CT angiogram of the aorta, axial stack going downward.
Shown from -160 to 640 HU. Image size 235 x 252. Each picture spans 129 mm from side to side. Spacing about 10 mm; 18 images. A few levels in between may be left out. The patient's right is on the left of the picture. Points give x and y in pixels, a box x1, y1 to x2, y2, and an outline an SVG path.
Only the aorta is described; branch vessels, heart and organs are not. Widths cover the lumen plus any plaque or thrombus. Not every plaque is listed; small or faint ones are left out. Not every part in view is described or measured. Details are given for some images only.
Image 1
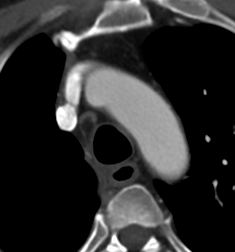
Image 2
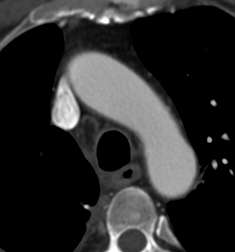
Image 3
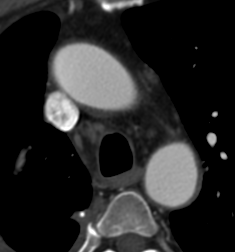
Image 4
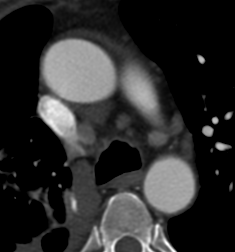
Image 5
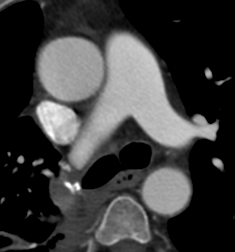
Image 4. Ascending aorta x1=44 y1=40 x2=114 y2=101: not aneurysmal, dissected or narrowed, about 33 mm wide, cut at a slant. Descending aorta x1=144 y1=159 x2=193 y2=210: not aneurysmal, dissected or narrowed, about 28 mm across.
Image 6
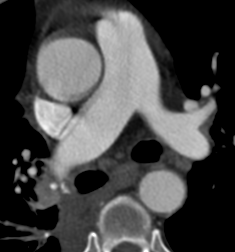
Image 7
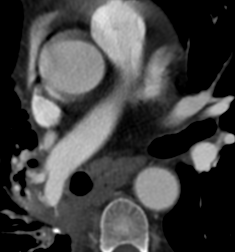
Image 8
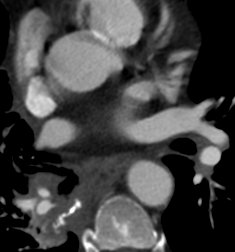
Image 6. Proximal ascending aorta x1=38 y1=38 x2=99 y2=99: not aneurysmal, dissected or narrowed, diameter about 34 mm. Descending aorta x1=141 y1=172 x2=182 y2=210: no aneurysm, dissection or stenosis, about 23 mm across.
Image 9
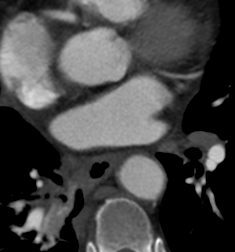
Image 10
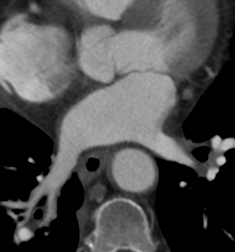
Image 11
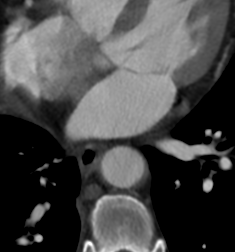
Image 9. Descending aorta x1=121 y1=158 x2=161 y2=197: not aneurysmal, dissected or narrowed, 24 x 20 mm.
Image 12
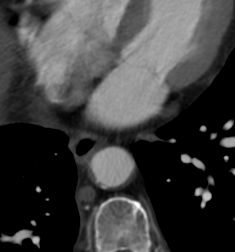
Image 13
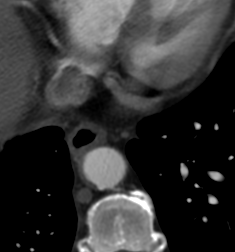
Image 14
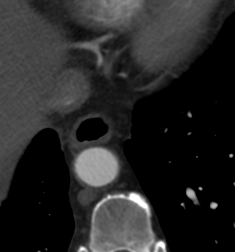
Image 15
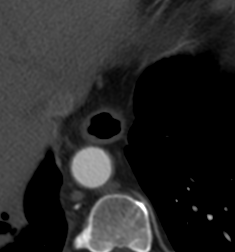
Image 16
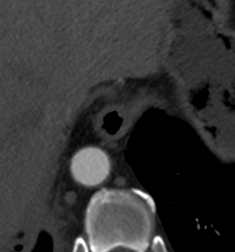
Image 12. Descending aorta x1=90 y1=149 x2=134 y2=187: no aneurysm, dissection or stenosis, 25 x 22 mm. Contrast-filled lumen: (x=111, y=166). Non-calcified wall material: (x=93, y=175), on the right side; (x=129, y=178), along the left posterior wall.
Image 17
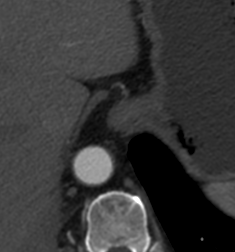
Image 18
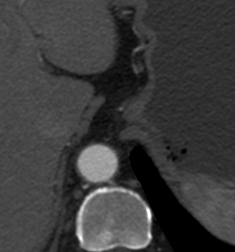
Image 17. Aorta x1=75 y1=148 x2=110 y2=182: no aneurysm, dissection or stenosis, about 20 mm across.
IMPRESSION
Borderline calibre of the ascending aorta, seen on image 5. No dissection or stenosis on these images. Atherosclerosis, with non-calcified plaque or thrombus.